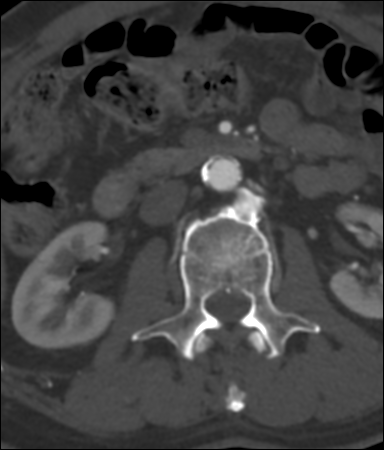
Axial CT angiography image of the abdomen.
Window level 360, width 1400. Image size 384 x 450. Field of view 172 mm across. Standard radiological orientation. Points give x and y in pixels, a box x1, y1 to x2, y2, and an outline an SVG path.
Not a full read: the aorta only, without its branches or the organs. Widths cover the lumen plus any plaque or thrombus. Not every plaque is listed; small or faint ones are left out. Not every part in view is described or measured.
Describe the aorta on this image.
Abdominal aorta: x1=203 y1=155 x2=240 y2=189
- finding: single lumen, without aneurysm or stenosis
- size: diameter about 17 mm
- calcified plaque: (x=204, y=171), along the right wall